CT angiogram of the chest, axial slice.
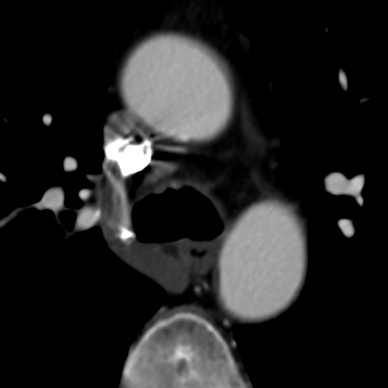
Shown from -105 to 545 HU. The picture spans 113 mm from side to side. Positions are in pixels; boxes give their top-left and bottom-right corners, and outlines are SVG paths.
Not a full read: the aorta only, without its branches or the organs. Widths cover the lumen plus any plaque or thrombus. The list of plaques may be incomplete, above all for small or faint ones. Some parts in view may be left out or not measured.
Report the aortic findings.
Ascending aorta outline M157 38L179 40L201 51L223 75L228 89V111L223 124L210 136L197 138L190 145H181L139 115L125 94V75L132 56Z: single lumen, without aneurysm or stenosis, short axis about 26 mm (oblique cut). Lumen: about 310 HU.
Descending thoracic aorta outline M256 206L280 208L297 227L301 271L297 286L278 308L264 315H240L226 305L222 294V254L233 229Z: not aneurysmal, dissected or narrowed, about 23 mm wide, cut at a slant. Lumen: about 310 HU.